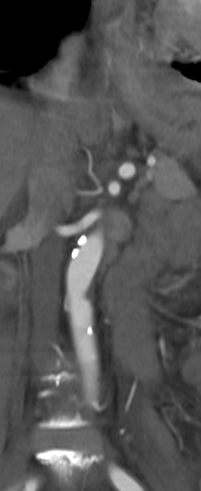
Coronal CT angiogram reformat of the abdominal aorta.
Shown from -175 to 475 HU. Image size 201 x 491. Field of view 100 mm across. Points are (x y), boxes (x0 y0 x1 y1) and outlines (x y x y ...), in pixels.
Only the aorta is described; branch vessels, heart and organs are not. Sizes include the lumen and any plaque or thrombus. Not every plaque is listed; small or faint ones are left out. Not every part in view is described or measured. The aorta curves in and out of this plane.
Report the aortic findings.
Abdominal aorta: outline (93 234 99 234 101 237 101 252 90 279 93 285 91 288 86 288 82 294 89 304 90 322 94 324 93 335 96 337 92 341 94 370 86 373 75 340 67 279 72 255 80 248 79 239 82 236)
- finding: not aneurysmal, dissected or narrowed
- size: greatest width here about 13 mm
- calcified plaque: (74 253); (82 240); (89 330)